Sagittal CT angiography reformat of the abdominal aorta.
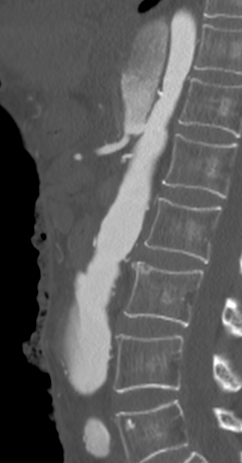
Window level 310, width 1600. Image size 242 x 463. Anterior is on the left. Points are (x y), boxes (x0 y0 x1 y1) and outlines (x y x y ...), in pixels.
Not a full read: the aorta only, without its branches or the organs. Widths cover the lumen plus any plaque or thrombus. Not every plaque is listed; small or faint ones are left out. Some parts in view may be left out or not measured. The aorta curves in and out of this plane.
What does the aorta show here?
Aorta: outline (179 10 193 17 198 41 190 78 165 126 164 148 159 155 119 163 134 147 110 149 133 142 121 141 125 42 150 18 169 20)
- finding: dissection, with two lumens
- true lumen: outline (179 10 189 12 196 25 198 41 187 74 189 78 183 81 165 126 167 140 162 151 159 155 134 155 133 148 149 119 153 102 158 93 165 92 163 76 171 44 169 24)
- false lumen: (140 82), about 320 HU
- non-calcified wall material: (128 53)
Abdominal aorta: outline (134 156 158 156 150 178 148 209 132 248 118 262 114 296 105 308 114 347 106 379 90 393 77 393 54 349 57 340 52 334 70 307 81 266 93 259 92 240 118 194 127 160)
- finding: no dissection or stenosis seen
- non-calcified wall material: outline (69 309 71 315 66 339 68 364 65 365 60 361 58 352 54 348 54 342 57 340 53 333 58 329 58 323 64 317 64 311)